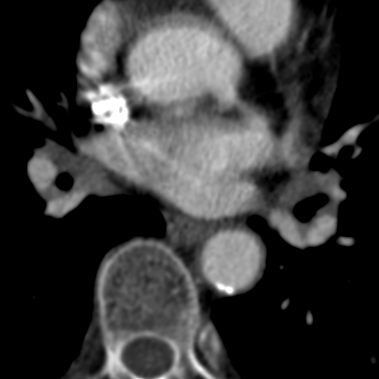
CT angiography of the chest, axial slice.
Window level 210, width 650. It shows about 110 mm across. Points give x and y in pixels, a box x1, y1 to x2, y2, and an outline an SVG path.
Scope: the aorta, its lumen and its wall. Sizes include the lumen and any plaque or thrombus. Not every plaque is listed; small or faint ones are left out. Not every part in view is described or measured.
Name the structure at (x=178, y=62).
Lumen of the ascending aorta.
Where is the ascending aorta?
x1=131 y1=27 x2=238 y2=104.
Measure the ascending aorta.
Short axis about 22 mm (oblique cut).
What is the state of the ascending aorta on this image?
Not aneurysmal, dissected or narrowed.
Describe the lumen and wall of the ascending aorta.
Lumen: about 340 HU.
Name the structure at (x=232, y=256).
Lumen of the descending thoracic aorta.
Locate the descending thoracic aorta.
x1=195 y1=225 x2=265 y2=295.
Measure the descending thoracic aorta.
Diameter about 21 mm.
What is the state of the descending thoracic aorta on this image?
No aneurysm, dissection or stenosis.
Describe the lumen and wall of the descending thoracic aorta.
Lumen: outline M226 231L249 234L258 246V267L252 280L242 288L221 277L209 281L202 269L207 241Z. Wall calcification: (x=229, y=290), on the posterior side.